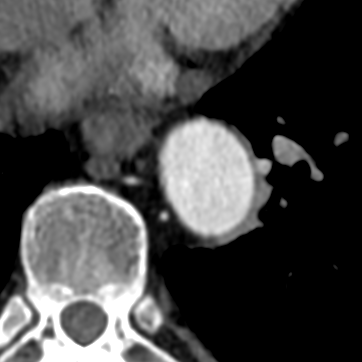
Axial CT angiogram image of the chest.
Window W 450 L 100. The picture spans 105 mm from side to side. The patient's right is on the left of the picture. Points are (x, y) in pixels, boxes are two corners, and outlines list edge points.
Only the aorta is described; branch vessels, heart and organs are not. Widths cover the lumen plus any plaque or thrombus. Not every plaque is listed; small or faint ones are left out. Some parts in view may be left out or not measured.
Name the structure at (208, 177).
Contrast-filled lumen of the descending aorta.
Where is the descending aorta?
(164, 122)-(253, 233).
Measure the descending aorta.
Short axis about 26 mm (oblique cut).
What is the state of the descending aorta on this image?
No aneurysm, dissection or stenosis.
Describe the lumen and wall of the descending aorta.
Contrast-filled lumen: about 250 HU.